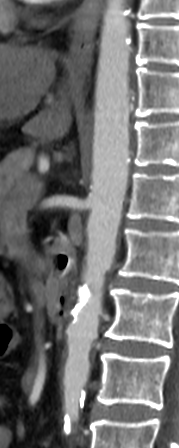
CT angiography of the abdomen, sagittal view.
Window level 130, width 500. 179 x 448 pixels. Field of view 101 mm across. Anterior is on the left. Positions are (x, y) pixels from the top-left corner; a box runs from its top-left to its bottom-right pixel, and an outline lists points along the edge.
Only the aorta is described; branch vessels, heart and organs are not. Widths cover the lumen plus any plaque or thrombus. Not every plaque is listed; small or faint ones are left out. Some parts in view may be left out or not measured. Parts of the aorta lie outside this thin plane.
Findings:
Aorta from the descending thoracic part to the abdominal part outline (110, 0) (122, 0) (128, 15) (129, 162) (116, 251) (100, 291) (86, 364) (84, 406) (77, 409) (68, 404) (63, 386) (71, 337) (66, 332) (73, 329) (71, 310) (87, 282) (81, 275) (92, 210) (85, 201) (93, 183) (101, 42): not aneurysmal, dissected or narrowed, greatest width here about 20 mm. Non-calcified plaque or thrombus: (106, 276), near 70 HU. Calcified plaque: (81, 401); (82, 293); (127, 41).
Conclusion:
No aneurysm, dissection or stenosis here. Atherosclerosis, with calcified plaque and non-calcified plaque or thrombus.